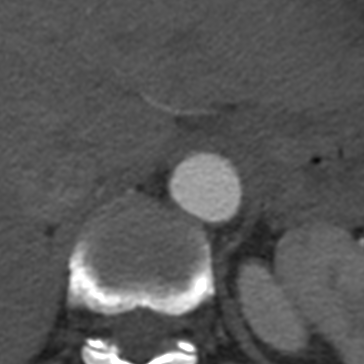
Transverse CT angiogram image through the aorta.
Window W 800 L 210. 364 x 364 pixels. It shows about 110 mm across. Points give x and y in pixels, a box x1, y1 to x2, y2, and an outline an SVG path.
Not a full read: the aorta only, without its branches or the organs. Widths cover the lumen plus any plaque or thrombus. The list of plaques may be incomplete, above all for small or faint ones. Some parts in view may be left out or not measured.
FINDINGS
Aorta x1=174 y1=156 x2=239 y2=219: unremarkable, measuring 21 by 18 mm.
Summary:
Normal aorta here.